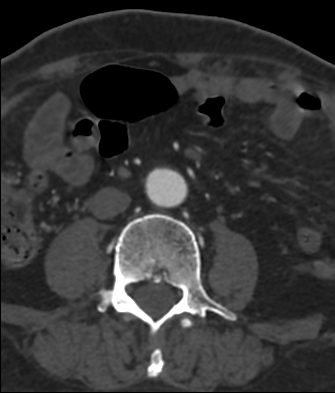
CT angiogram of the abdomen, axial slice.
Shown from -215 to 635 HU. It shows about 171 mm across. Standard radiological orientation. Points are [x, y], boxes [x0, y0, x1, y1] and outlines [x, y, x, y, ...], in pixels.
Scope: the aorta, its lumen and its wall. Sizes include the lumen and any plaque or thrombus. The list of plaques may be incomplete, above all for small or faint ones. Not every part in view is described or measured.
Aorta:
Abdominal aorta outline [155, 169, 169, 169, 180, 174, 186, 185, 186, 194, 180, 203, 173, 206, 159, 206, 148, 197, 145, 183, 147, 177]: single lumen, without aneurysm or stenosis, about 19 mm wide, cut at a slant. Lumen: near 360 HU.
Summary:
No aneurysm, dissection or stenosis here.